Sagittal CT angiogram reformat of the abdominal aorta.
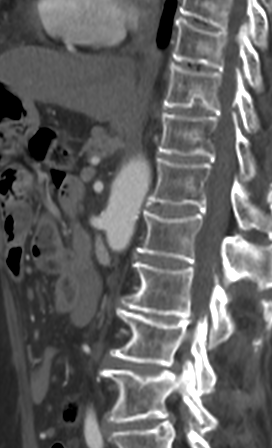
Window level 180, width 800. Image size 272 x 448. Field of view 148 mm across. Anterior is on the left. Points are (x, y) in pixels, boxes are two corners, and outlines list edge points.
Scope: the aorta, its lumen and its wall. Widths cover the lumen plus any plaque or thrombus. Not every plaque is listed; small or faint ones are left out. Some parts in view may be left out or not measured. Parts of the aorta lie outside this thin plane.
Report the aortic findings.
[{"segment": "abdominal aorta", "location": "(102, 158)-(149, 250)", "finding": "not aneurysmal, dissected or narrowed", "size": "up to about 18 mm wide on this picture"}]